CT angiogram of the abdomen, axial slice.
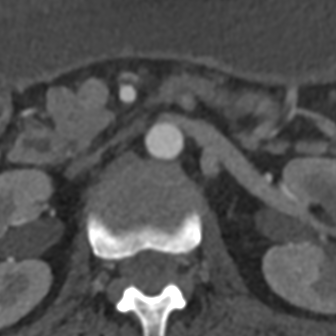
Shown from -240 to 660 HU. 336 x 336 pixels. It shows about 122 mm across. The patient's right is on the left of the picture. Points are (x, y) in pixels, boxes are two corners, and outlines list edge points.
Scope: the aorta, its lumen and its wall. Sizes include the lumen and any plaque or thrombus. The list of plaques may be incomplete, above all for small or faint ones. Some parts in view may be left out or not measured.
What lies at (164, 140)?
Patent lumen of the abdominal aorta.
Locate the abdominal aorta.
(146, 123)-(182, 157).
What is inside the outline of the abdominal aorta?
Patent lumen: near 350 HU.
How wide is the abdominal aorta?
14 x 13 mm.
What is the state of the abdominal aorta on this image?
Normal.